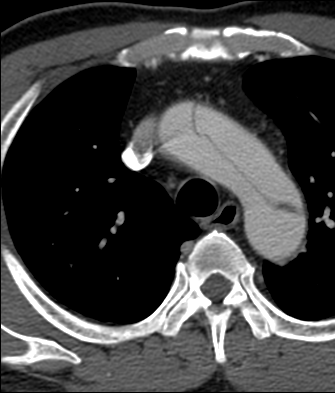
Axial CT angiogram image of the upper chest.
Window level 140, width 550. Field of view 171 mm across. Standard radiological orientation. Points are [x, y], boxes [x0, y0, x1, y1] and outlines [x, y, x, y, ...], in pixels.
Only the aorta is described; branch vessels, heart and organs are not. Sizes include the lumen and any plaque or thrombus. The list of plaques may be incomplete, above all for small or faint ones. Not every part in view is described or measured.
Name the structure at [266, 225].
False lumen of the aortic arch.
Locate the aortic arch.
Outline [184, 102, 211, 107, 253, 135, 294, 185, 300, 198, 304, 230, 298, 246, 287, 256, 265, 257, 248, 238, 245, 210, 240, 198, 227, 186, 209, 182, 196, 169, 162, 149, 170, 113, 174, 106].
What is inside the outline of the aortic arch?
True lumen: outline [184, 102, 192, 102, 194, 107, 198, 105, 211, 108, 253, 135, 268, 150, 279, 169, 294, 185, 299, 194, 300, 208, 297, 209, 290, 202, 275, 203, 254, 184, 217, 144, 211, 142, 199, 130, 197, 122, 178, 108, 177, 105], near 200 HU. False lumen: [266, 225], about 200 HU.
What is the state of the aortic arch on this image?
Dissected, with a true and a false lumen.
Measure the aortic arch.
Seen along its length, about 31 mm in width.